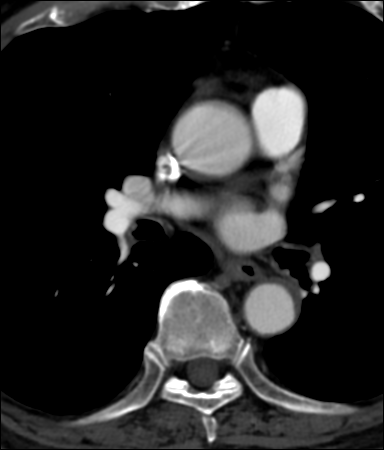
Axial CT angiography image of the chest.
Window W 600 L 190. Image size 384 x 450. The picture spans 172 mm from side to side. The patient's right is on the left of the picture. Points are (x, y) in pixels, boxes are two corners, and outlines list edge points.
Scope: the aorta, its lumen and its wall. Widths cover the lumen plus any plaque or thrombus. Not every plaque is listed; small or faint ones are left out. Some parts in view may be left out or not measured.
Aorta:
Ascending aorta (173, 104)-(249, 173): single lumen, without aneurysm or stenosis, diameter about 33 mm. Patent lumen: near 280 HU.
Descending aorta (243, 278)-(300, 336): single lumen, without aneurysm or stenosis, 27 x 25 mm. Patent lumen: outline (261, 285) (281, 287) (291, 300) (293, 318) (289, 324) (275, 332) (260, 332) (249, 323) (246, 315) (246, 302) (251, 292). Non-calcified plaque or thrombus: outline (267, 278) (284, 279) (294, 286) (300, 298) (300, 311) (297, 317) (294, 317) (290, 295) (280, 285) (261, 284) (261, 281), along the left anterior wall.
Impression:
No aneurysm, dissection or stenosis here. Atherosclerosis, with non-calcified plaque or thrombus.